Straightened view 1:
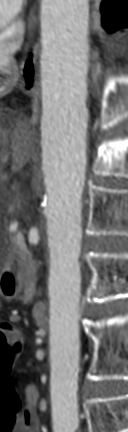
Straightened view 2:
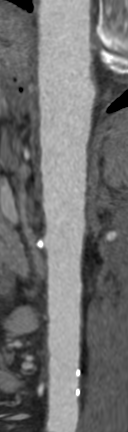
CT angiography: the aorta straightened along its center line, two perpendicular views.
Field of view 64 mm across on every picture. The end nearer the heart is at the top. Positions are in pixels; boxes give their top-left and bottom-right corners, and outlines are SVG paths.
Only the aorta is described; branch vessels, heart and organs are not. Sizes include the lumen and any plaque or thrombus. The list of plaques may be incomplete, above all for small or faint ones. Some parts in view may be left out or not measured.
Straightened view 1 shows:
Aorta from the descending thoracic part to the abdominal part x1=39 y1=0 x2=89 y2=431: not aneurysmal, dissected or narrowed, greatest width here about 24 mm. Wall calcification: (x=44, y=203).
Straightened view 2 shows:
Aorta from the descending thoracic part to the abdominal part x1=38 y1=0 x2=95 y2=431: not aneurysmal, dissected or narrowed, up to about 28 mm wide on this picture. Wall calcification: (x=77, y=392); (x=78, y=372).
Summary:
No aneurysm, dissection or stenosis here. Atherosclerosis, with calcified plaque.